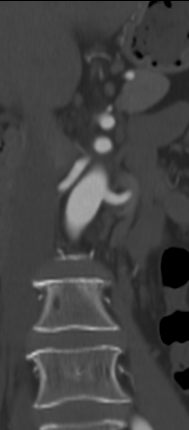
CT angiogram of the abdomen, coronal view.
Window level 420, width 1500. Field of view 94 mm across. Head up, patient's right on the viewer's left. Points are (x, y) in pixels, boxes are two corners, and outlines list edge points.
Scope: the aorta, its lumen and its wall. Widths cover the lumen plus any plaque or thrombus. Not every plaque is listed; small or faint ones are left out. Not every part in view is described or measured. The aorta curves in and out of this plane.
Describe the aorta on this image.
Abdominal aorta outline (95, 167) (100, 167) (104, 171) (108, 189) (114, 193) (114, 197) (101, 201) (95, 215) (78, 234) (70, 234) (66, 224) (67, 200) (77, 182): not aneurysmal, dissected or narrowed, greatest width here about 16 mm.